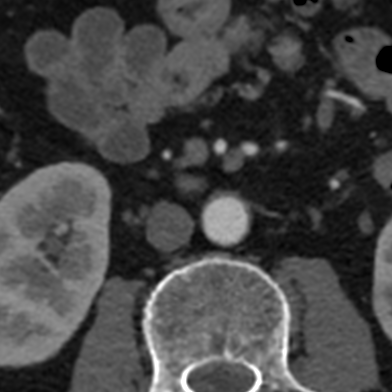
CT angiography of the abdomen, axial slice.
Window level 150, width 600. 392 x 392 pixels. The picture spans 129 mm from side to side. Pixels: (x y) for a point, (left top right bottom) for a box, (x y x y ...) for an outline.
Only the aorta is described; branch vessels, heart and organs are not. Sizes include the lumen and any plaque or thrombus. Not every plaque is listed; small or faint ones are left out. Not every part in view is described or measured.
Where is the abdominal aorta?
(205 200 245 241).
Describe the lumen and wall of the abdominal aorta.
Contrast-filled lumen: near 250 HU.
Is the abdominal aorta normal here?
Not aneurysmal, dissected or narrowed.
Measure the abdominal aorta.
14 x 14 mm.